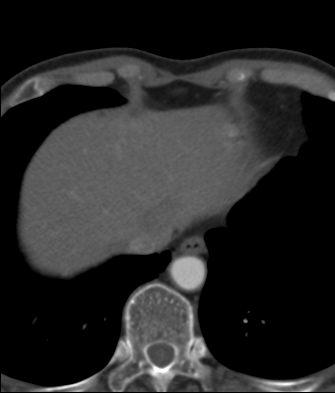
CT angiogram of the chest, axial slice.
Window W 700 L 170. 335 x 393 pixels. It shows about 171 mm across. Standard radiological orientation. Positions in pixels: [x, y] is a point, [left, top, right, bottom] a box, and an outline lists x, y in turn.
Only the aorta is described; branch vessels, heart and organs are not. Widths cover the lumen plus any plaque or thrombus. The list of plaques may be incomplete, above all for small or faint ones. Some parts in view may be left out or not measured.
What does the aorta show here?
Descending aorta [173, 258, 203, 287]: no aneurysm, dissection or stenosis, diameter about 16 mm. Patent lumen: near 300 HU.